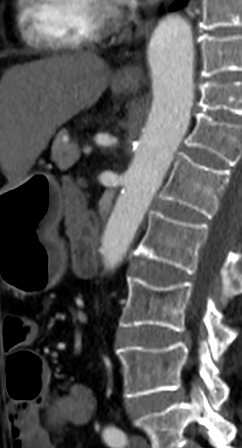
CT angiography of the abdomen, sagittal view.
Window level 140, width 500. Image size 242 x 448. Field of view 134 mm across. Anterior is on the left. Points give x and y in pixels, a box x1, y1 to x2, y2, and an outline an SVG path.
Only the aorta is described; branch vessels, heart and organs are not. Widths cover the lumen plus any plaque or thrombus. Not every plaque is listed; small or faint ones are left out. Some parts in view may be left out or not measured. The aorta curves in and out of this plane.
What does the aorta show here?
[{"segment": "aorta from the descending thoracic part to the abdominal part", "location": "outline M170 12H183L188 17L196 44L189 123L134 246L119 267L105 270L97 257L100 241L108 214L120 195L122 175L134 156L131 148L152 105L147 39L155 24Z", "finding": "not aneurysmal, dissected or narrowed", "size": "greatest width here about 26 mm", "non-calcified wall material": "outline M99 253L103 256V262L107 269L105 270L99 266L97 257Z; (x=137, y=234)", "calcified plaque": "(x=135, y=144)"}]